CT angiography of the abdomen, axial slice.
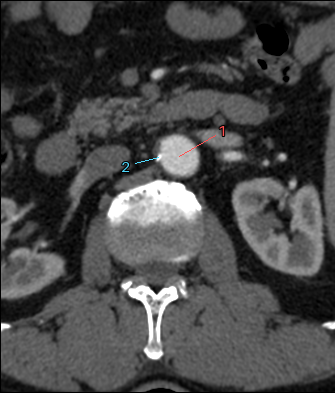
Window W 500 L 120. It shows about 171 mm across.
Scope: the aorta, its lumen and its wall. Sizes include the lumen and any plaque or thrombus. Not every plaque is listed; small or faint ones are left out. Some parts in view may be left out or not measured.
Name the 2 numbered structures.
1. Lumen of the abdominal aorta.
2. Wall calcification in the abdominal aorta.
No aneurysm, dissection or stenosis here. Atherosclerosis, with aortic wall calcification.